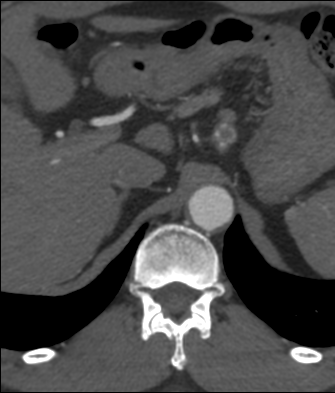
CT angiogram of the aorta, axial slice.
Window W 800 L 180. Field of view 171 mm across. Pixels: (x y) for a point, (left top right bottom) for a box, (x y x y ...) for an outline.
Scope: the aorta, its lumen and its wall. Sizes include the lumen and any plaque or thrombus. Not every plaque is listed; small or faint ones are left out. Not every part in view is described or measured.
Aorta:
Aorta outline (204 186 218 186 232 200 230 220 220 230 206 231 194 222 190 214 189 200 195 191): single lumen, without aneurysm or stenosis, measuring 24 by 22 mm. Contrast-filled lumen: about 290 HU.
Conclusion:
No aneurysm, dissection or stenosis here.